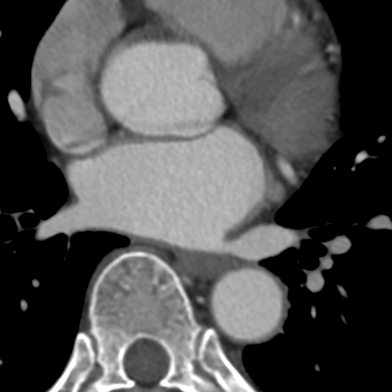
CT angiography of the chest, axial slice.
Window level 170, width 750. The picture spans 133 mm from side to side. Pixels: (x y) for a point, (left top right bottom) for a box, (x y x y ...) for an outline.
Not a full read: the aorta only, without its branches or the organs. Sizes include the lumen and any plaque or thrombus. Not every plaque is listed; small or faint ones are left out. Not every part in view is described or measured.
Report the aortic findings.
Proximal ascending aorta (103 43 220 135): no dissection or stenosis seen; the true width is hard to judge on this cut, short axis about 32 mm (oblique cut).
Descending thoracic aorta (214 270 286 340): no aneurysm, dissection or stenosis, diameter about 25 mm. Contrast-filled lumen: about 300 HU.